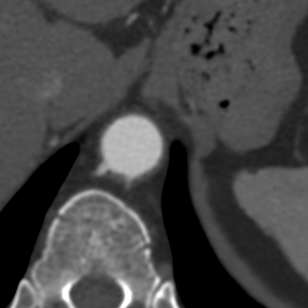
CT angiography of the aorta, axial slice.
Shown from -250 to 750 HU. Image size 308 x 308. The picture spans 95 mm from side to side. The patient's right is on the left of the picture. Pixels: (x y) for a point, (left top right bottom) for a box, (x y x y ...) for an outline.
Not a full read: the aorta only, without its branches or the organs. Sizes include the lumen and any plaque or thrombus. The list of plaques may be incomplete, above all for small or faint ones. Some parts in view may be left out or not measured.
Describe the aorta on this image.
Aorta (100 114 162 178): single lumen, without aneurysm or stenosis, diameter about 20 mm. Lumen: near 470 HU.